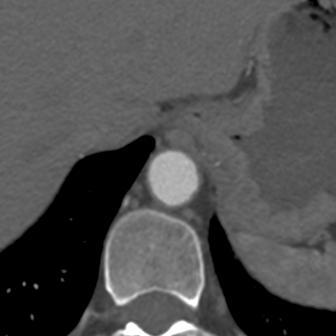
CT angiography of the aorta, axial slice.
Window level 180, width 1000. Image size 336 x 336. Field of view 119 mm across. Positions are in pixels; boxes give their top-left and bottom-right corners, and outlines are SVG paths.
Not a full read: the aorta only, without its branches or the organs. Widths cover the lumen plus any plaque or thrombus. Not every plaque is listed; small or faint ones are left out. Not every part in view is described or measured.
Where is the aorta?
Outline M166 153L182 154L194 166L196 186L179 202L163 201L153 191L151 166Z.
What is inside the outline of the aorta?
Patent lumen: near 370 HU.
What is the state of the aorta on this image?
Single lumen, without aneurysm or stenosis.
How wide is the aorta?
Diameter about 17 mm.